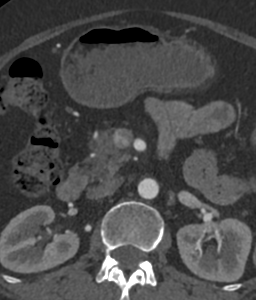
CT angiogram of the abdomen, axial slice.
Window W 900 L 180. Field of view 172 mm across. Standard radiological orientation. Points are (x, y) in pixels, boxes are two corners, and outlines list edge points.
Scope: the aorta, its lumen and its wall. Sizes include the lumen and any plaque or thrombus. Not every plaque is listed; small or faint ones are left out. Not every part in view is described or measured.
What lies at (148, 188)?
Contrast-filled lumen of the abdominal aorta.
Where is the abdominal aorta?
(138, 179)-(157, 198).
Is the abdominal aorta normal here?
No aneurysm, dissection or stenosis.
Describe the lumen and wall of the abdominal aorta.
Contrast-filled lumen: near 360 HU.
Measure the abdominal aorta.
Measuring 14 by 13 mm.